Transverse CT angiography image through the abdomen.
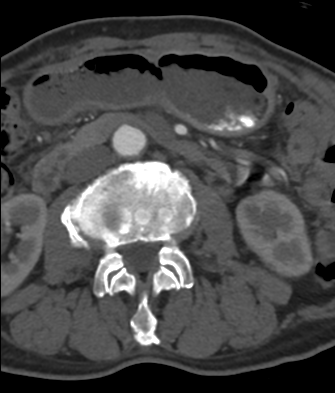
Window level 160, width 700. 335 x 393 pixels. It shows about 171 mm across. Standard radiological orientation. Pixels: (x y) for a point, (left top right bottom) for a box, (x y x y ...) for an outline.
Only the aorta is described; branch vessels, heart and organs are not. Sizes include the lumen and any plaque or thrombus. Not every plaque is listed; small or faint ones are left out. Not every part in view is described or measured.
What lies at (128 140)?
Patent lumen of the abdominal aorta.
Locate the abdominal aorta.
(114 127 143 154).
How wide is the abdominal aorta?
Measuring 16 by 14 mm.
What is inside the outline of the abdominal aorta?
Patent lumen: about 290 HU.
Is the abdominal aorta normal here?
No aneurysm, dissection or stenosis.